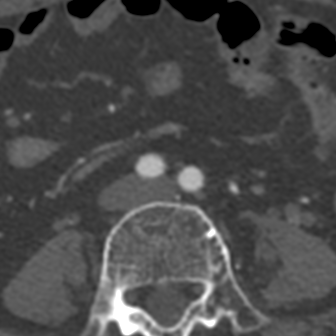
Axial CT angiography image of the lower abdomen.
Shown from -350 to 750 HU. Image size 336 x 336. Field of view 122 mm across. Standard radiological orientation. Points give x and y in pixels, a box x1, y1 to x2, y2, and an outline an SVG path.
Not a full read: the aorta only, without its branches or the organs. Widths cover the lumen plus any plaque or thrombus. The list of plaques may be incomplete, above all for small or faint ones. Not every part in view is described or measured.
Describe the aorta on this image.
Right iliac artery (x=154, y=166): no dissection or stenosis seen.
Left iliac artery outline M187 167H194L200 173V185L196 189H187L181 183V173Z: single lumen, without aneurysm or stenosis, about 7 mm wide, cut at a slant.